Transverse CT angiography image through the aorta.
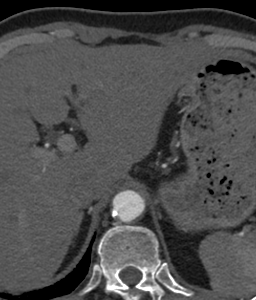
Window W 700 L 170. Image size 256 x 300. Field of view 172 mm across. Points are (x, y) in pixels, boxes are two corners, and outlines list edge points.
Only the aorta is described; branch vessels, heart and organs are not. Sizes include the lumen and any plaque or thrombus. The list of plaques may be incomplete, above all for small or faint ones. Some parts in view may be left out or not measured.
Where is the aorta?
(111, 191)-(143, 221).
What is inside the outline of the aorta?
Lumen: near 320 HU. Calcified plaque: (114, 213), on the right posterior side.
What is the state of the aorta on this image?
No aneurysm, dissection or stenosis.
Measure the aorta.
About 22 mm across.